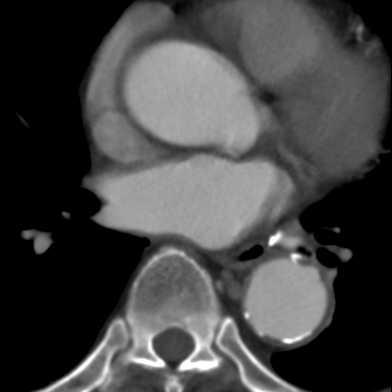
CT angiogram of the chest, axial slice.
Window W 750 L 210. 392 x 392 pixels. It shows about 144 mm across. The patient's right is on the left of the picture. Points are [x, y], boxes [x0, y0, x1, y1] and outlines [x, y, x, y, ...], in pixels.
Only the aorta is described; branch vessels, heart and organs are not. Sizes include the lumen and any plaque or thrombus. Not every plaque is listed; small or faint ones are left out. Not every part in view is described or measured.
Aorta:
Ascending aorta [126, 42, 258, 152]: borderline calibre; not dissected or narrowed, about 36 mm wide, cut at a slant.
Descending thoracic aorta [242, 252, 327, 346]: mildly dilated, diameter about 33 mm. Contrast-filled lumen: outline [288, 258, 301, 267, 316, 270, 325, 290, 325, 306, 316, 328, 279, 338, 254, 327, 249, 318, 250, 311, 245, 307, 246, 298, 255, 272, 272, 261]. Non-calcified plaque or thrombus: outline [275, 252, 287, 252, 287, 258, 272, 260, 261, 266, 254, 272, 249, 289, 245, 290, 244, 283, 250, 268, 259, 259], along the right anterior wall; [273, 339], on the posterior side; [304, 262], on the left anterior side. Wall calcification: [247, 315], along the right wall; [288, 341], along the posterior wall; [294, 256], on the anterior side.
IMPRESSION
Borderline calibre of the ascending aorta. Mild dilatation of the descending thoracic aorta. Calcified and non-calcified wall material.